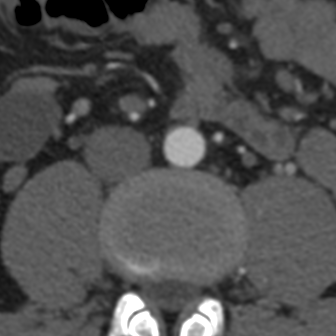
CT angiogram of the abdomen, axial slice.
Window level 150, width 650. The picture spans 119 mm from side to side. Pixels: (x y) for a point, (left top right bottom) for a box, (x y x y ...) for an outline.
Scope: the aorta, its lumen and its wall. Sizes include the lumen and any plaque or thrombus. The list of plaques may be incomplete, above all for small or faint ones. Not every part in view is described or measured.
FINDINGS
Abdominal aorta (165 129 202 166): normal, 14 x 14 mm. Patent lumen: near 270 HU.
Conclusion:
Normal aorta here.